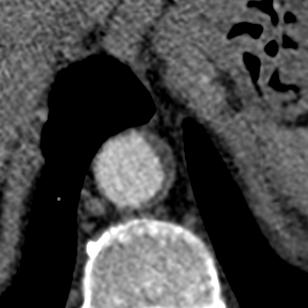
Transverse CT angiogram image through the aorta.
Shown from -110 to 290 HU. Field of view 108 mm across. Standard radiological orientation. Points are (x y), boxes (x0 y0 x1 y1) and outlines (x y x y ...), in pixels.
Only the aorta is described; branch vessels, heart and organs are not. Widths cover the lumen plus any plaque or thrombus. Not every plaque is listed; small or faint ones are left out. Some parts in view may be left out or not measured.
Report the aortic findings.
Aorta outline (127 128 143 128 159 135 168 144 175 160 175 176 168 193 154 205 142 209 127 209 109 201 98 188 94 176 94 161 102 143 110 135): wider than usual, about 29 mm across. Contrast-filled lumen: outline (132 132 140 135 158 157 163 177 160 188 149 199 141 201 138 207 119 207 100 186 96 178 96 162 108 141). Non-calcified wall material: outline (137 128 159 135 168 144 175 160 175 176 168 193 154 205 143 208 140 203 149 200 161 188 165 176 159 157 136 132), along the left wall.